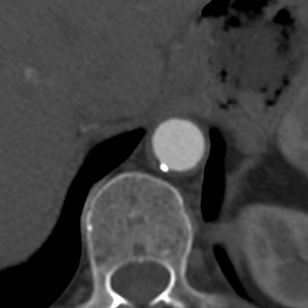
Transverse CT angiography image through the aorta.
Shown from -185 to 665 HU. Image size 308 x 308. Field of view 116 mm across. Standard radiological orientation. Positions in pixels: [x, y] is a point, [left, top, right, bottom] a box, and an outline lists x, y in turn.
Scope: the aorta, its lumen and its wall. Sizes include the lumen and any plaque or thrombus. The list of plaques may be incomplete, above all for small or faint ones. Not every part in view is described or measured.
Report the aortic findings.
[{"segment": "aorta", "location": "[148, 120, 204, 172]", "finding": "no aneurysm, dissection or stenosis", "size": "diameter about 21 mm", "wall calcification": "[163, 167], on the right posterior side"}]